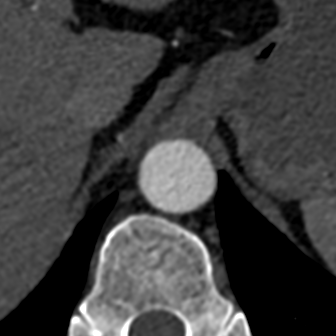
Axial CT angiogram image of the aorta.
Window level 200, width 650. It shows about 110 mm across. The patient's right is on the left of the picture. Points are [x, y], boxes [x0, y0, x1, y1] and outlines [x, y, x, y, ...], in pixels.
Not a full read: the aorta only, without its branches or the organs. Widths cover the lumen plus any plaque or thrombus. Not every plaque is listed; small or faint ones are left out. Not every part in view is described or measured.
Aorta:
Aorta outline [167, 142, 188, 142, 200, 150, 213, 173, 211, 193, 184, 210, 165, 210, 157, 206, 142, 187, 144, 159, 153, 148]: unremarkable, measuring 24 by 23 mm. Contrast-filled lumen: about 310 HU.
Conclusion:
Normal aorta here.